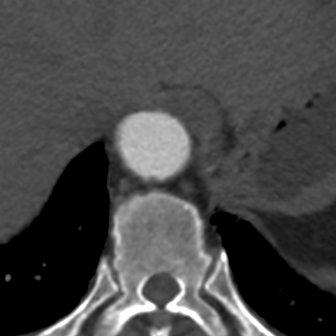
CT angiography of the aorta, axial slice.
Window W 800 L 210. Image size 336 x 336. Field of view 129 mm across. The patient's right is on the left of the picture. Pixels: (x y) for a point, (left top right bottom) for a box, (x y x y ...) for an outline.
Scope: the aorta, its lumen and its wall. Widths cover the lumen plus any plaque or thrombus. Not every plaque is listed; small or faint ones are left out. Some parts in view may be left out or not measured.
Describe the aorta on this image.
Aorta (119 112 189 177): single lumen, without aneurysm or stenosis, 28 x 25 mm.